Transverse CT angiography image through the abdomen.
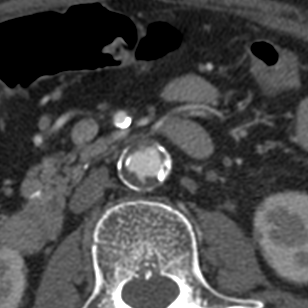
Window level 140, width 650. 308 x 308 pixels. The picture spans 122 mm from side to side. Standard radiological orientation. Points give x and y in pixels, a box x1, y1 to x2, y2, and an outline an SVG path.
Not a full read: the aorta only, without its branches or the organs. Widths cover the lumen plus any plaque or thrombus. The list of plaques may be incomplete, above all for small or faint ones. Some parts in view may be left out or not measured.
Aorta:
Abdominal aorta x1=118 y1=143 x2=171 y2=189: narrowed lumen (stenosis), 22 x 19 mm. Lumen: outline M151 146L158 149L162 162L155 176H145L142 180L136 171L128 168L129 156Z, 40% of the cross-section, near 270 HU. Non-calcified plaque or thrombus: (x=139, y=147), on the anterior side; (x=149, y=181), on the posterior side. Calcified plaque: (x=119, y=165), along the right wall; (x=127, y=162), along the right wall; (x=160, y=176), along the left wall.
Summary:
Stenosis of the abdominal aorta. Calcified plaque.